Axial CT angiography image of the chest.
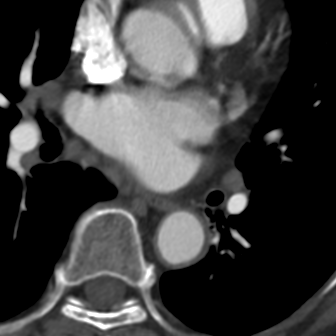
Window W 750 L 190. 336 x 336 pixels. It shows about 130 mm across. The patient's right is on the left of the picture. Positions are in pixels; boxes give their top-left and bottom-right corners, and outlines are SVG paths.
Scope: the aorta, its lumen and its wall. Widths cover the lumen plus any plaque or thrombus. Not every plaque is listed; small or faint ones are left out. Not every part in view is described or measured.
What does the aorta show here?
Descending aorta x1=152 y1=211 x2=207 y2=267: no aneurysm, dissection or stenosis, diameter about 22 mm.